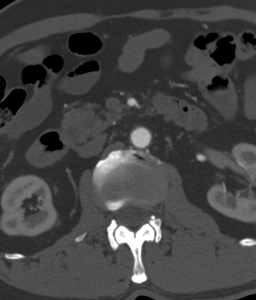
CT angiography of the abdomen, axial slice.
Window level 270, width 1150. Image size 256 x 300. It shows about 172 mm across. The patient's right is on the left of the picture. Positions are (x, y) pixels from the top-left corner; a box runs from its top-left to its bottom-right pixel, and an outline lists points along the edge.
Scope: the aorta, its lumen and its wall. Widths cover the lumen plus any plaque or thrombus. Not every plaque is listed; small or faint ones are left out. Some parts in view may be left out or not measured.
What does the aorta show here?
Abdominal aorta: (131, 128)-(150, 147)
- finding: not aneurysmal, dissected or narrowed
- size: measuring 14 by 13 mm